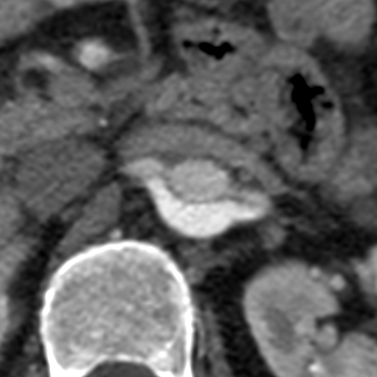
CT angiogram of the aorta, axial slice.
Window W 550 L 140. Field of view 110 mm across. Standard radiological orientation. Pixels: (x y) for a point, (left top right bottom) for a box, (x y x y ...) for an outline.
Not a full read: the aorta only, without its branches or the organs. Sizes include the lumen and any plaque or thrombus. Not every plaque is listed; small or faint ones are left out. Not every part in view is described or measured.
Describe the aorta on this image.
Aorta outline (184 162 212 162 226 173 238 192 236 219 217 234 189 237 170 227 145 186 145 173 152 164 176 166): dissected, with a true and a false lumen, 28 x 21 mm. True lumen: outline (184 162 212 162 226 173 236 195 225 196 221 191 217 204 199 204 198 200 172 193 171 184 167 191 150 191 145 186 145 173 152 164 173 169), on the anterior side. False lumen: outline (154 192 171 192 172 196 197 201 198 205 238 201 236 219 217 234 189 237 163 220), on the posterior side, near 350 HU.